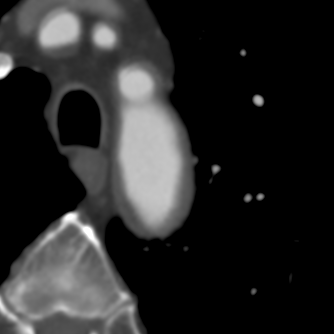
Transverse CT angiography image through the upper chest.
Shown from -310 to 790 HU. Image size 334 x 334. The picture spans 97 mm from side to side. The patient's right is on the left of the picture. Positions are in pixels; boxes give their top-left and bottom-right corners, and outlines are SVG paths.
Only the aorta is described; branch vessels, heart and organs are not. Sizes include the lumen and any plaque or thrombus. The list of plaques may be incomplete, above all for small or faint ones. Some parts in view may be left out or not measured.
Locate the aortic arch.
Outline M130 69H144L154 79V98L170 116L181 155L193 171V194L186 215L167 234L140 232L127 220L113 189L123 104L118 77Z.
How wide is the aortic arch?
Seen along its length, about 22 mm in width.
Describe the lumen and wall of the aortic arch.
Lumen: about 520 HU. Non-calcified wall material: (x=118, y=185); (x=185, y=192).
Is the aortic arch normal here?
No aneurysm, dissection or stenosis.